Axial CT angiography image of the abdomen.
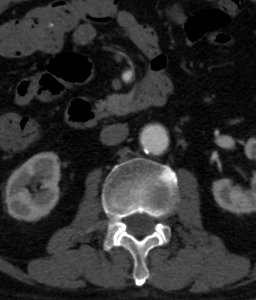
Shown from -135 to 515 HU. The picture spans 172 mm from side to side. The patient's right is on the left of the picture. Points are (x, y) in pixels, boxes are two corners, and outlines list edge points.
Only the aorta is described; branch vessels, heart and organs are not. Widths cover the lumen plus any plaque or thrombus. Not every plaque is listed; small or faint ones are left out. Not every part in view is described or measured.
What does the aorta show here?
Abdominal aorta (141, 125)-(167, 153): not aneurysmal, dissected or narrowed, measuring 20 by 18 mm. Lumen: about 280 HU. Wall calcification: (146, 151), along the right posterior wall.